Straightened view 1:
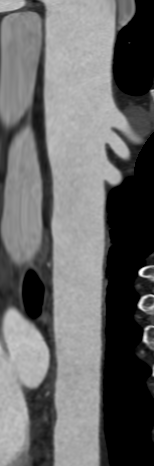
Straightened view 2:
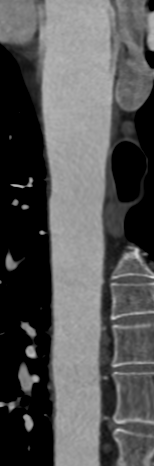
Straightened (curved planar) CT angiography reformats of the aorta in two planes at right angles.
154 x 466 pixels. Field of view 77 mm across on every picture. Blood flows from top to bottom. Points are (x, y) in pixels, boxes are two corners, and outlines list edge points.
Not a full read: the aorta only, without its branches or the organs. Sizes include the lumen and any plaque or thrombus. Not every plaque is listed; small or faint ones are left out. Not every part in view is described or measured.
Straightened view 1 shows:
Aorta from the ascending part to the descending thoracic part outline (40, 0) (115, 0) (110, 86) (114, 104) (126, 121) (117, 132) (114, 148) (107, 143) (104, 148) (110, 165) (110, 183) (103, 182) (98, 465) (54, 465) (53, 437) (57, 419) (54, 394) (58, 364) (53, 324) (51, 221) (54, 202) (44, 110) (46, 7): borderline calibre in the ascending part; not dissected or narrowed, up to about 36 mm wide on this picture.
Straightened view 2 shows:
Aorta from the ascending part to the descending thoracic part outline (44, 0) (107, 0) (116, 22) (110, 142) (104, 167) (105, 193) (101, 212) (104, 251) (99, 308) (102, 329) (98, 347) (101, 392) (98, 465) (54, 464) (56, 407) (52, 375) (54, 312) (49, 224) (52, 187) (44, 136) (36, 21) (36, 6): borderline in width in the ascending part, below aneurysm size; no dissection or stenosis, up to about 38 mm wide on this picture.
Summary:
Borderline calibre of the ascending aorta.